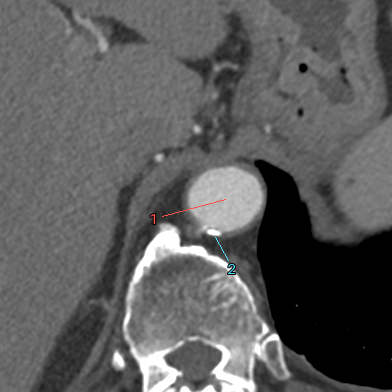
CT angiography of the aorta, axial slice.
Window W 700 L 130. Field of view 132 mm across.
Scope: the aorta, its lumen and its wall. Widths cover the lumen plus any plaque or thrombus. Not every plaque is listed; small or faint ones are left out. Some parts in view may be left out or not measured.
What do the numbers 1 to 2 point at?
1. Lumen of the aorta.
2. Wall calcification in the aorta.
No aneurysm, dissection or stenosis here. Atherosclerosis, with calcified plaque.